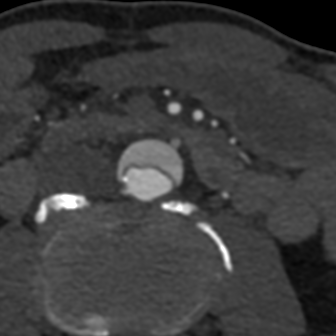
Transverse CT angiogram image through the abdomen.
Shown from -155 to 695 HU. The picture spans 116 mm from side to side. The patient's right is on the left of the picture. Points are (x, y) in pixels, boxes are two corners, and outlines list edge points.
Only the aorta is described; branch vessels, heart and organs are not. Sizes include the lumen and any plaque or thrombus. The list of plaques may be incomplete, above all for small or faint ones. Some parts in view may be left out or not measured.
Findings:
Abdominal aorta outline (144, 140) (169, 145) (182, 167) (182, 177) (166, 193) (150, 201) (131, 195) (119, 177) (122, 154) (133, 143): dissection, with two lumens, diameter about 21 mm. True lumen: outline (120, 163) (124, 163) (126, 169) (129, 166) (154, 167) (166, 177) (170, 189) (150, 201) (142, 201) (126, 190) (126, 184) (119, 177) (119, 172) (125, 173) (126, 169) (120, 169), along the right posterior wall, near 400 HU. False lumen: outline (144, 140) (161, 141) (176, 152) (182, 167) (182, 177) (178, 181) (173, 181) (158, 164) (153, 166) (144, 162) (139, 166) (121, 160) (122, 154) (133, 143), on the left anterior side, near 280 HU.
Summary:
Dissection of the abdominal aorta.